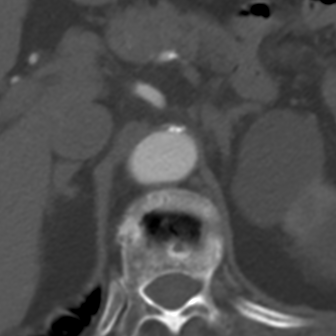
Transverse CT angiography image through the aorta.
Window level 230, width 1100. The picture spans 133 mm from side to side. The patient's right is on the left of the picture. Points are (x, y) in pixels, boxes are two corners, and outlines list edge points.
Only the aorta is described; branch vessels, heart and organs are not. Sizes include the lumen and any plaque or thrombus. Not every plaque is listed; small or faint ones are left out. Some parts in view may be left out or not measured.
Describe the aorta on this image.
Aorta: (126, 126)-(198, 187)
- finding: no aneurysm, dissection or stenosis
- size: about 22 mm wide, cut at a slant
- patent lumen: about 360 HU
- wall calcification: (178, 130), along the left anterior wall